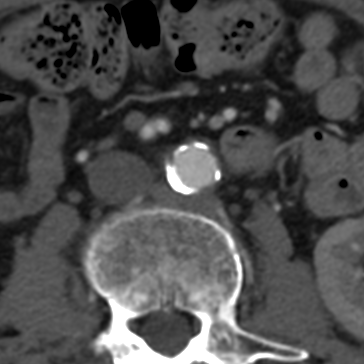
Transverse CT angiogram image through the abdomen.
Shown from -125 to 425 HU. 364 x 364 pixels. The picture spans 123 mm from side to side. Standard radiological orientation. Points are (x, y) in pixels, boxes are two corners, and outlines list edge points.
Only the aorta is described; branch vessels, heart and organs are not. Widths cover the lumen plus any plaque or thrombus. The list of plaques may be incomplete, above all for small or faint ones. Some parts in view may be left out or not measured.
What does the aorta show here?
[{"segment": "abdominal aorta", "location": "outline (191, 142) (206, 144) (219, 165) (220, 179) (202, 197) (181, 197) (166, 180) (166, 163) (181, 144)", "finding": "no aneurysm, dissection or stenosis", "size": "19 x 18 mm", "lumen": "outline (190, 146) (198, 146) (215, 157) (217, 169) (212, 183) (202, 187) (186, 185) (176, 175) (176, 154) (185, 152)", "calcified plaque": "(179, 187), along the right posterior wall; (183, 148), along the right anterior wall; (200, 145), along the left anterior wall; (217, 175), on the left side"}]